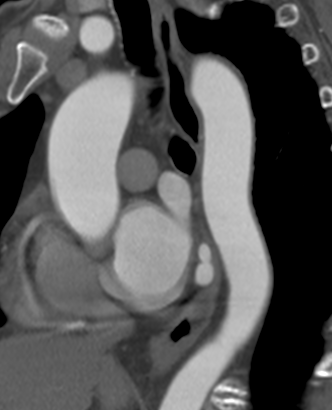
Oblique sagittal (candy-cane) CT angiography reformat of the thoracic aorta.
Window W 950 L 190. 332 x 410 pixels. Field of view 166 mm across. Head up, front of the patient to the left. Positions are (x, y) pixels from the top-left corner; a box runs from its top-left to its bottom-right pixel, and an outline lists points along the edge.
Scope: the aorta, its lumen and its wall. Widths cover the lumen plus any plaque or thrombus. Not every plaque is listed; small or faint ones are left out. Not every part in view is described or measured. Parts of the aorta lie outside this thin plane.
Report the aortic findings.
Ascending aorta (49, 74)-(131, 201): single lumen, without aneurysm or stenosis, greatest width here about 34 mm.
Aorta from the descending thoracic part to the diaphragm outline (203, 60) (226, 67) (247, 102) (251, 134) (247, 203) (265, 255) (268, 280) (265, 298) (250, 332) (233, 348) (198, 409) (161, 409) (177, 375) (221, 335) (229, 315) (230, 276) (203, 198) (205, 121) (192, 93) (194, 70): single lumen, without aneurysm or stenosis, up to about 23 mm wide on this picture.